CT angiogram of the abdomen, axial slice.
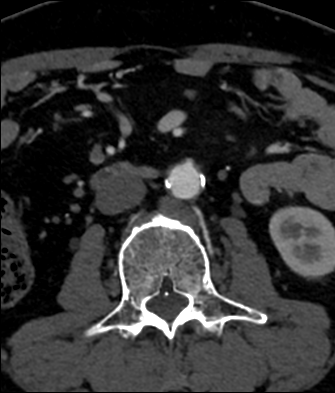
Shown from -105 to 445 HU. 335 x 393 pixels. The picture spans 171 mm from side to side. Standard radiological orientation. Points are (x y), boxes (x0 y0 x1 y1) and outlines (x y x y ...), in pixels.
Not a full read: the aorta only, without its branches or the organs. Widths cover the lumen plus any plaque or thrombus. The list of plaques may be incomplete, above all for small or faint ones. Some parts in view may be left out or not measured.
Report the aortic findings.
Abdominal aorta: (166 161 205 197)
- finding: single lumen, without aneurysm or stenosis
- size: 20 x 19 mm
- lumen: outline (183 164 191 165 199 175 198 189 191 197 177 197 173 193 172 187 174 186 169 178 172 170)
- wall calcification: (168 185), along the right wall; (203 180), along the left wall